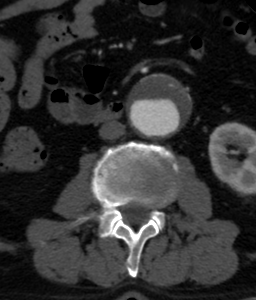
Transverse CT angiogram image through the abdomen.
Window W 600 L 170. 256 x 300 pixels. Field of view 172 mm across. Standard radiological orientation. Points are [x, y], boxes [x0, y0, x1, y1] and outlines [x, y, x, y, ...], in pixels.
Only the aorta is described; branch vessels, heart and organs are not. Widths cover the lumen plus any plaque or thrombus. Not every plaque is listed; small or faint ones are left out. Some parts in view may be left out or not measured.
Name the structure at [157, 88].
Non-calcified plaque or thrombus in the abdominal aorta.
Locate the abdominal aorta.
Outline [153, 75, 165, 76, 178, 82, 187, 91, 191, 102, 190, 114, 184, 125, 174, 132, 158, 137, 150, 137, 139, 133, 130, 124, 126, 113, 127, 101, 133, 88, 142, 79].
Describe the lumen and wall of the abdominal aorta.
Lumen: outline [143, 100, 170, 101, 178, 113, 178, 123, 176, 127, 165, 134, 150, 135, 145, 134, 136, 127, 131, 119, 131, 107, 136, 101], on the posterior side, near 260 HU. Non-calcified plaque or thrombus: [157, 88], along the anterior wall, near 30 HU.
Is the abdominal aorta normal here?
Aneurysmal.
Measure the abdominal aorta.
About 43 mm across.